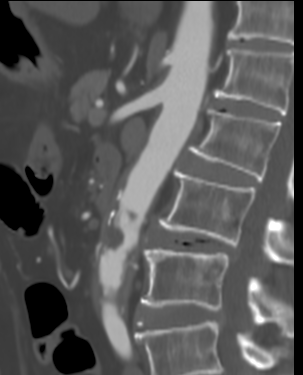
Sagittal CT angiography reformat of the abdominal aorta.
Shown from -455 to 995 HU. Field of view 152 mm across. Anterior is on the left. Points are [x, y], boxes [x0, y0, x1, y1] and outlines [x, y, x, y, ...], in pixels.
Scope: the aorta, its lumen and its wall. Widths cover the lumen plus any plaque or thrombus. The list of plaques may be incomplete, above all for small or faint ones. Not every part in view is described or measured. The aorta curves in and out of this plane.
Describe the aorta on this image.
Aorta from the diaphragm to the abdominal part: outline [186, 1, 212, 1, 215, 6, 211, 71, 196, 124, 158, 188, 138, 236, 126, 329, 105, 329, 92, 301, 100, 233, 121, 179, 138, 159, 162, 109, 159, 103, 170, 68, 165, 55]
- finding: single lumen, without aneurysm or stenosis
- size: up to about 21 mm wide on this picture
- patent lumen: [184, 86], about 540 HU
- non-calcified plaque or thrombus: [97, 297]; [111, 236]; [121, 297]